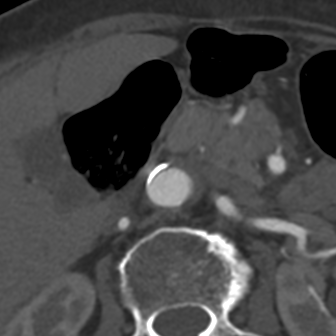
CT angiogram of the abdomen, axial slice.
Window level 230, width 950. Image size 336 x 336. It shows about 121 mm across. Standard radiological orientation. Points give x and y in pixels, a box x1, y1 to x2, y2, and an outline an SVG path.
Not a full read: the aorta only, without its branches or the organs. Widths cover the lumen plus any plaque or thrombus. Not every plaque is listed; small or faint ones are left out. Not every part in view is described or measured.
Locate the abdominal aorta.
Outline M153 169H172L187 179V192L178 203H159L149 195L146 177Z.
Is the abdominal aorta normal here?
No aneurysm, dissection or stenosis.
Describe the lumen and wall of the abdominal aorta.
Contrast-filled lumen: near 390 HU. Wall calcification: (x=156, y=170), along the right anterior wall.
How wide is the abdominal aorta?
Short axis about 13 mm (oblique cut).